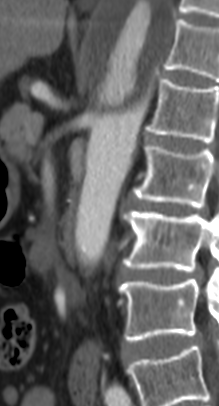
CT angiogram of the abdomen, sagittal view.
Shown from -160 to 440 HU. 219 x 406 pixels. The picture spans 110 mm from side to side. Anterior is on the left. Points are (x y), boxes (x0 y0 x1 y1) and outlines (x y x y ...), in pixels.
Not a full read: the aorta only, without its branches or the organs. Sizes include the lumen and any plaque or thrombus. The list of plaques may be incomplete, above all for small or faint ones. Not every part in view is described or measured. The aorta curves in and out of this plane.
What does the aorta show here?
[{"segment": "aorta from the descending thoracic part to the abdominal part", "location": "(85 0 174 161)", "finding": "dissected, with a true and a false lumen", "size": "greatest width here about 38 mm", "true lumen": "outline (142 104 145 107 135 135 135 146 129 159 90 142 92 135 90 114 95 117 102 117 104 114 123 114 132 112), near 260 HU", "false lumen": "outline (140 2 146 5 143 11 148 12 148 24 143 32 142 45 134 62 134 70 131 74 134 78 132 88 124 92 119 103 102 101 101 93 104 91 106 78 111 72 111 57 116 51 124 29 128 28 129 17), about 210 HU", "non-calcified wall material": "(108 23)"},
{"segment": "abdominal aorta", "location": "outline (89 142 130 162 115 197 107 238 100 256 94 261 84 261 76 239 77 212 88 168 86 155)", "finding": "single lumen, without aneurysm or stenosis", "size": "only partly in this plane"}]